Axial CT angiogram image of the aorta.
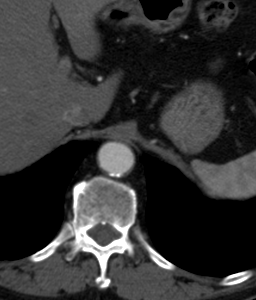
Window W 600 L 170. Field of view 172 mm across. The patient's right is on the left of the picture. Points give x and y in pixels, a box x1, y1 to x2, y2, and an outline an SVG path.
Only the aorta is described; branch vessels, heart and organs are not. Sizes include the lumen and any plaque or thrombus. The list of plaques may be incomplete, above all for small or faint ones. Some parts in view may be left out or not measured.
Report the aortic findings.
[{"segment": "aorta", "location": "x1=98 y1=140 x2=134 y2=176", "finding": "not aneurysmal, dissected or narrowed", "size": "diameter about 25 mm", "lumen": "(x=116, y=157)", "wall calcification": "(x=118, y=174), along the posterior wall"}]